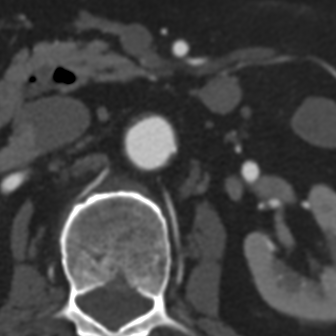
Axial CT angiogram image of the abdomen.
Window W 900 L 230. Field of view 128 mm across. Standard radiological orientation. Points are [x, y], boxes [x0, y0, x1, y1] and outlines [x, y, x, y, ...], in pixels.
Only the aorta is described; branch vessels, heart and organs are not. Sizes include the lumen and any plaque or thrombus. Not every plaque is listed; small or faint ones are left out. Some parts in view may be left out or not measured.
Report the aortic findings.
Abdominal aorta: [125, 116, 175, 169]
- finding: single lumen, without aneurysm or stenosis
- size: measuring 21 by 19 mm